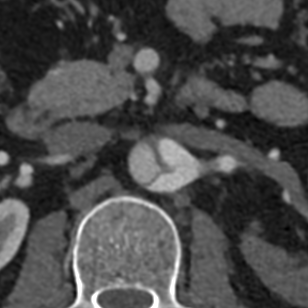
Axial CT angiogram image of the abdomen.
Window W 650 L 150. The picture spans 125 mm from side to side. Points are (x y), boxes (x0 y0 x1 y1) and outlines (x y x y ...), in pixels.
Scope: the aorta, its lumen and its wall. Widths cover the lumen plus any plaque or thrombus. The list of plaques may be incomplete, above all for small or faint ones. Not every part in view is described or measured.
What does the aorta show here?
Abdominal aorta outline (152 138 169 138 193 157 190 178 175 190 151 192 134 180 129 159 143 142): dissection, with two lumens, measuring 26 by 22 mm. True lumen: outline (140 145 146 145 150 149 155 164 160 169 148 182 136 179 129 165 129 159), on the right side, about 210 HU. False lumen: (177 163), on the left side, about 270 HU. Non-calcified plaque or thrombus: (144 186), on the right posterior side; (153 143), on the anterior side.